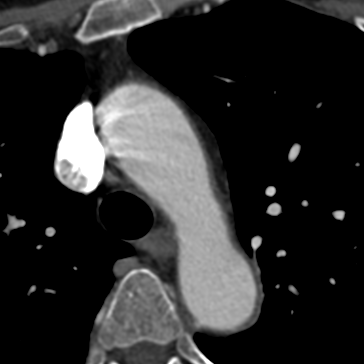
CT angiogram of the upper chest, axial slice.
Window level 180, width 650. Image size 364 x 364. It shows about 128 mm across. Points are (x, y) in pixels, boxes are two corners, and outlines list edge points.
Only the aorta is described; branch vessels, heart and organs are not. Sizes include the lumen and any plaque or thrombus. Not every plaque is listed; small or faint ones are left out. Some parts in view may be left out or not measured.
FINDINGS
Aortic arch outline (123, 85) (144, 85) (166, 96) (192, 129) (228, 242) (264, 291) (264, 310) (252, 328) (221, 333) (196, 321) (181, 291) (174, 221) (118, 159) (103, 150) (98, 106): no aneurysm, dissection or stenosis, cut lengthwise, about 28 mm wide. Lumen: near 290 HU. Non-calcified plaque or thrombus: outline (256, 283) (260, 283) (264, 291) (264, 310) (252, 328) (234, 333) (233, 329) (252, 313).
IMPRESSION
No aneurysm, dissection or stenosis here. Atherosclerosis, with non-calcified plaque or thrombus.